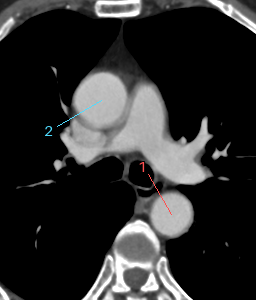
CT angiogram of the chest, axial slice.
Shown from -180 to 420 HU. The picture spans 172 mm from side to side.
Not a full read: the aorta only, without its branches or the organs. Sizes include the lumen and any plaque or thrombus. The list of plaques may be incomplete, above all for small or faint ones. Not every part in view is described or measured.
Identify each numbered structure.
1. Patent lumen of the descending aorta.
2. Patent lumen of the ascending aorta.
Borderline calibre of the ascending aorta.